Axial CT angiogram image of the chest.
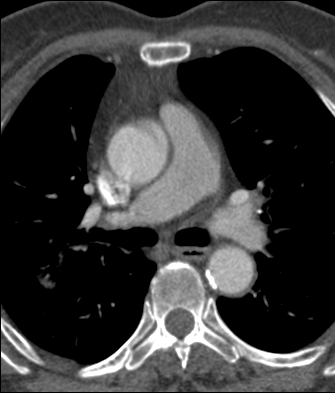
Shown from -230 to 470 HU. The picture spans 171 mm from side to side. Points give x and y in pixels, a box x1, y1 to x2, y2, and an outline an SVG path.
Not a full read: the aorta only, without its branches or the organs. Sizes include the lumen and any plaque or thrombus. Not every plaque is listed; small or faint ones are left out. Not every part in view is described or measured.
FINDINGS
Ascending aorta x1=107 y1=122 x2=167 y2=184: no aneurysm, dissection or stenosis, measuring 33 by 30 mm. Lumen: near 260 HU.
Descending aorta x1=204 y1=248 x2=252 y2=294: no aneurysm, dissection or stenosis, measuring 26 by 24 mm. Lumen: near 250 HU. Non-calcified plaque or thrombus: (x=207, y=262), on the right anterior side, near 40 HU. Wall calcification: (x=207, y=273), along the right posterior wall.
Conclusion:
No aneurysm, dissection or stenosis here. Atherosclerosis, with calcified and non-calcified wall material.